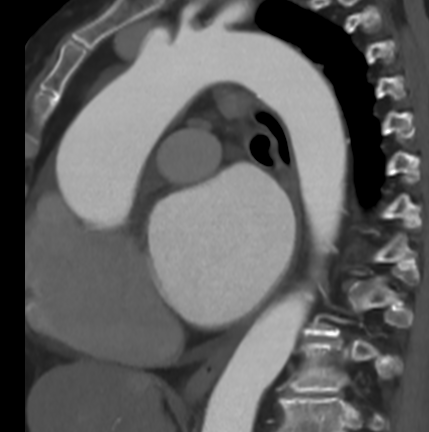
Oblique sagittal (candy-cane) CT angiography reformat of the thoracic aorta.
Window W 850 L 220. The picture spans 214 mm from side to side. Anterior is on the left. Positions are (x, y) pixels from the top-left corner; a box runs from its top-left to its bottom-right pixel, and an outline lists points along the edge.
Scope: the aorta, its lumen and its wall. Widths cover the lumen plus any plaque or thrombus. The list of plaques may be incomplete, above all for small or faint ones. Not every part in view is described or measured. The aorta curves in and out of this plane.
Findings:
Aorta from the ascending part to the descending thoracic part outline (217, 31) (272, 38) (312, 68) (332, 99) (344, 159) (337, 219) (326, 244) (314, 231) (285, 118) (239, 80) (206, 82) (171, 116) (145, 153) (130, 188) (130, 204) (119, 219) (102, 222) (85, 217) (65, 195) (58, 156) (83, 110) (128, 73) (142, 53): mildly dilated in the ascending part, up to about 40 mm wide on this picture.
Aorta from the descending thoracic part to the diaphragm outline (298, 296) (300, 302) (304, 304) (302, 305) (304, 311) (294, 334) (293, 344) (274, 377) (258, 394) (249, 431) (204, 431) (211, 398) (243, 341) (251, 334) (253, 328) (258, 326) (272, 311) (296, 300): not aneurysmal, dissected or narrowed, up to about 22 mm wide on this picture.
Impression:
Mild dilatation of the ascending aorta.